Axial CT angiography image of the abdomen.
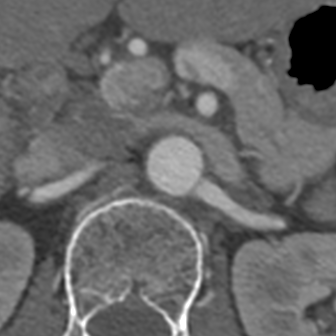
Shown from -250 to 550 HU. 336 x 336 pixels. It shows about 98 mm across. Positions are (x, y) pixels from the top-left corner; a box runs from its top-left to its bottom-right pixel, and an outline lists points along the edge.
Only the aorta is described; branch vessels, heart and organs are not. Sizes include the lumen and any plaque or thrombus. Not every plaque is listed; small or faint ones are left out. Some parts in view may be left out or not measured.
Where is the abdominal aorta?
(147, 136)-(218, 201).
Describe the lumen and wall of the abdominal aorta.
Patent lumen: about 290 HU.
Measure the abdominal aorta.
About 16 mm wide, cut at a slant.
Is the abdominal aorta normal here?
Not aneurysmal, dissected or narrowed.